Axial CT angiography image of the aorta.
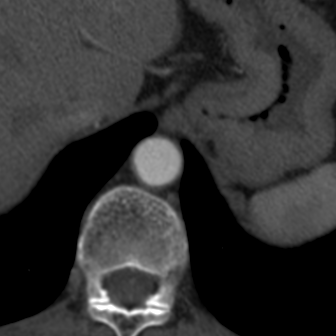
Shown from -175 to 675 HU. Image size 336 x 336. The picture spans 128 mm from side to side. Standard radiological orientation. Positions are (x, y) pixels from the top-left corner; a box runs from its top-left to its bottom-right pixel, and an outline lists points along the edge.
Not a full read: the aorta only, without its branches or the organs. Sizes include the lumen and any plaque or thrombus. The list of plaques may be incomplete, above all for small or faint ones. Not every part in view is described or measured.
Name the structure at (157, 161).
Contrast-filled lumen of the aorta.
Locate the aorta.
(134, 138)-(179, 185).
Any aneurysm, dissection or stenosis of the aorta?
Single lumen, without aneurysm or stenosis.
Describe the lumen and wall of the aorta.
Contrast-filled lumen: near 350 HU.
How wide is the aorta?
Diameter about 18 mm.